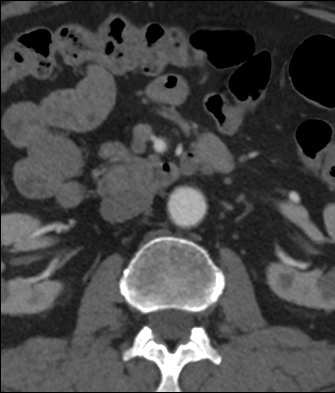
CT angiogram of the abdomen, axial slice.
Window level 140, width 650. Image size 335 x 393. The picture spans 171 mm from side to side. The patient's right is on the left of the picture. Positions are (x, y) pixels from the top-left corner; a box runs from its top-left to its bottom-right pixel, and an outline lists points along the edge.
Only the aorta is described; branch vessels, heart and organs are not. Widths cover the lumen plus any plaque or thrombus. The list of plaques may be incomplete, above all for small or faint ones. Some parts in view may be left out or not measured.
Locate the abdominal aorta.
Outline (178, 189) (197, 191) (205, 203) (205, 211) (193, 224) (183, 226) (172, 217) (169, 201).
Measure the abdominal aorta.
Measuring 19 by 19 mm.
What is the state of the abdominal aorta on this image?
Not aneurysmal, dissected or narrowed.
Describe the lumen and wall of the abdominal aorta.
Contrast-filled lumen: near 260 HU.